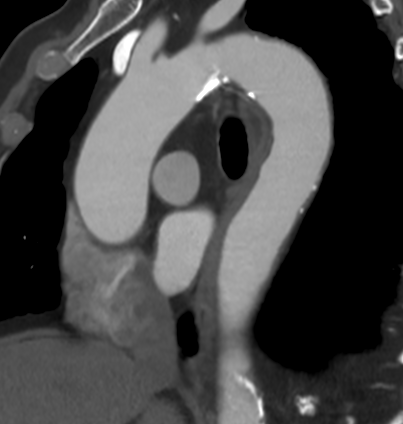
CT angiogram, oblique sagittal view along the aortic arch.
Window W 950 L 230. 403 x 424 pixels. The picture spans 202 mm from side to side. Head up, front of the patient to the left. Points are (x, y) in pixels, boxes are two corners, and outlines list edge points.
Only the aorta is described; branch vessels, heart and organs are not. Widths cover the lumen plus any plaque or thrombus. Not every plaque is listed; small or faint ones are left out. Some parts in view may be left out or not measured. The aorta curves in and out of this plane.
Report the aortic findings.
Aorta from the ascending part to the descending thoracic part outline (250, 34) (283, 43) (310, 63) (325, 94) (330, 136) (315, 188) (238, 330) (236, 323) (228, 327) (225, 316) (224, 324) (218, 279) (228, 228) (274, 144) (274, 122) (263, 105) (235, 82) (207, 92) (158, 146) (146, 192) (76, 192) (75, 178) (92, 125) (132, 61) (173, 58) (196, 43): wider than usual in the descending part. Non-calcified wall material: outline (284, 238) (287, 241) (277, 258) (274, 271) (264, 281) (261, 298) (255, 300) (258, 286) (265, 280) (270, 261). Wall calcification: (210, 86); (251, 94).
Aorta from the descending thoracic part to the diaphragm (218, 351)-(267, 423): no aneurysm, dissection or stenosis, cut off-center by this plane. Contrast-filled lumen: outline (233, 351) (238, 351) (239, 356) (244, 359) (245, 366) (239, 369) (239, 374) (252, 386) (257, 403) (257, 410) (254, 414) (258, 423) (220, 422) (224, 409) (224, 386) (222, 384) (226, 377) (224, 363), about 320 HU. Wall calcification: (260, 409).